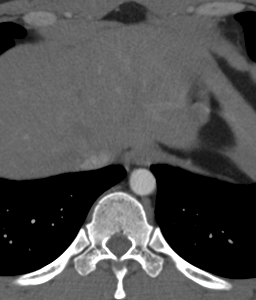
Transverse CT angiogram image through the chest.
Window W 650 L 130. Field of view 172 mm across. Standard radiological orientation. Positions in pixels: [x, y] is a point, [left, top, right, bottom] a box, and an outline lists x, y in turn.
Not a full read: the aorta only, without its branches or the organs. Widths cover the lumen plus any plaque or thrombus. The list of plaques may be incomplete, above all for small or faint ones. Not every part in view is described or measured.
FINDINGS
Descending thoracic aorta [131, 170, 154, 193]: normal, measuring 17 by 16 mm.
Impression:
Normal aorta here.